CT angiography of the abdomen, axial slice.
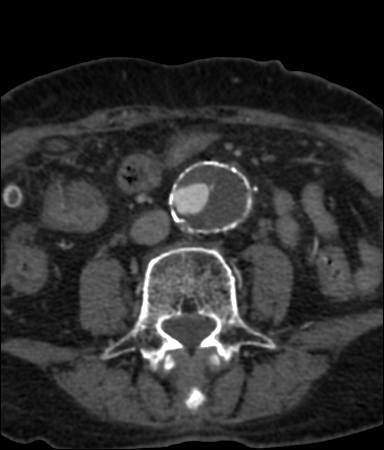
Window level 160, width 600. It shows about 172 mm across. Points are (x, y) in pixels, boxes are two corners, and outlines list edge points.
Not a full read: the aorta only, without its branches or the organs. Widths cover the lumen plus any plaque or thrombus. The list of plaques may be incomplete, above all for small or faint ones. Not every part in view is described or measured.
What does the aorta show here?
Abdominal aorta (170, 162)-(254, 234): aneurysm, short axis about 33 mm (oblique cut). Contrast-filled lumen: outline (192, 185) (207, 187) (206, 201) (197, 212) (180, 212) (173, 203) (174, 191), on the right side. Non-calcified plaque or thrombus: (225, 206). Wall calcification: (171, 198), along the right wall; (176, 219), along the right posterior wall; (215, 163), on the anterior side.